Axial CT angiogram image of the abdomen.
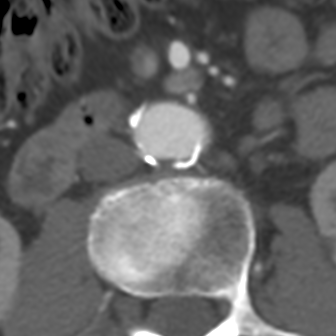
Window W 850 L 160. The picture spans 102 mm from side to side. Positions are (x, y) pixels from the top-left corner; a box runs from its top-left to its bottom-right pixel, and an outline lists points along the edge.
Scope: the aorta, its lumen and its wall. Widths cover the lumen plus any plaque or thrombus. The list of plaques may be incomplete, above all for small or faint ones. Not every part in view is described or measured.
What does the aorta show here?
Abdominal aorta: (129, 103)-(207, 170)
- finding: no aneurysm, dissection or stenosis
- size: about 20 mm wide, cut at a slant
- lumen: (165, 138)
- wall calcification: (134, 120), along the right anterior wall; (150, 160), along the right posterior wall; (191, 162), on the left posterior side